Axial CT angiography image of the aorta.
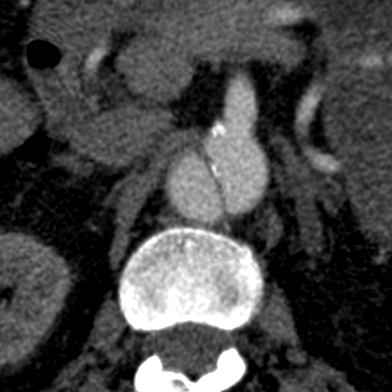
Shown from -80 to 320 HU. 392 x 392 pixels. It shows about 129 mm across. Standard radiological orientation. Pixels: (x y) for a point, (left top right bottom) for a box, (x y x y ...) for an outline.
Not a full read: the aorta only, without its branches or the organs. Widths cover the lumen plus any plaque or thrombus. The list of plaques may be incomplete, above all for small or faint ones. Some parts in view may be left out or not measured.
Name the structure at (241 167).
True lumen of the aorta.
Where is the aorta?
Outline (219 119 231 119 252 138 264 156 266 180 262 193 244 211 227 211 213 221 200 221 184 215 172 201 169 179 182 160 204 144 210 127).
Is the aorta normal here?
Dissection.
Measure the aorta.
Measuring 36 by 27 mm.
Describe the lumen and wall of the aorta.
True lumen: outline (227 119 239 125 264 156 266 180 262 193 244 211 228 210 228 196 219 181 218 164 204 150 208 138 219 141 220 136 226 134), along the left anterior wall, near 180 HU. False lumen: outline (192 154 203 161 213 178 215 191 220 194 221 214 213 221 184 215 169 192 169 179 174 170), along the right posterior wall, about 170 HU. Wall calcification: (219 127), along the anterior wall.